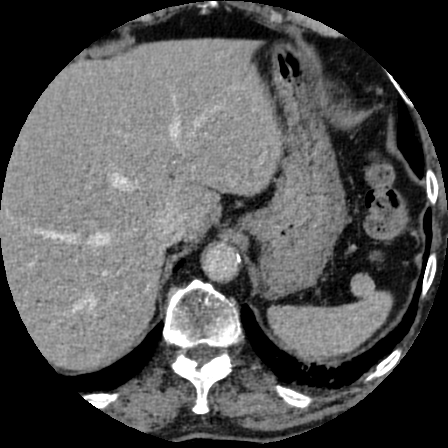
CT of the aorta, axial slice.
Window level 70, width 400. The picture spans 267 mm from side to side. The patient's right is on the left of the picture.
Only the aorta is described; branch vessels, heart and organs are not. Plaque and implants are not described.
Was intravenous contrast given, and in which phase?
Venous phase. The aortic blood measures about 140 HU.
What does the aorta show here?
No significant aortic disease.